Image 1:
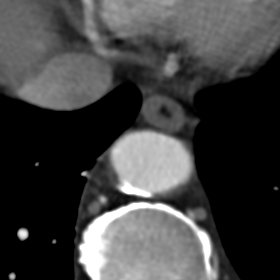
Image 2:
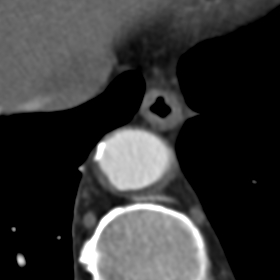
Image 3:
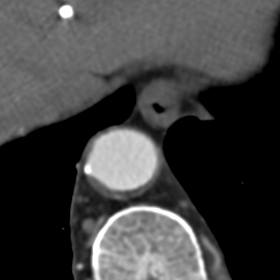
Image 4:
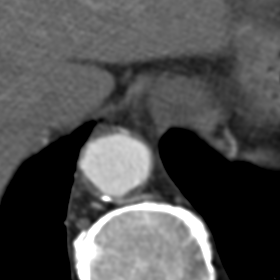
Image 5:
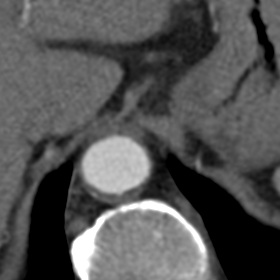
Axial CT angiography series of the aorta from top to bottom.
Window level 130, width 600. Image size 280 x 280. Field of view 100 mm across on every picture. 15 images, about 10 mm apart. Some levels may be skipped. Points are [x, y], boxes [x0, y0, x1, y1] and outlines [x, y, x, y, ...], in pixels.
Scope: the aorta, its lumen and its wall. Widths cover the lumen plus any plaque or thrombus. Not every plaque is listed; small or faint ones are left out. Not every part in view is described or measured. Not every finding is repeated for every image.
Image 4. Aorta [83, 130, 147, 200]: single lumen, without aneurysm or stenosis, diameter about 23 mm. Wall calcification: [106, 198], along the posterior wall.
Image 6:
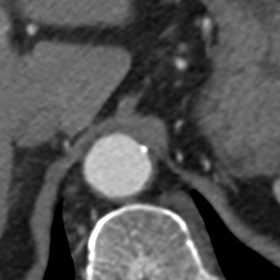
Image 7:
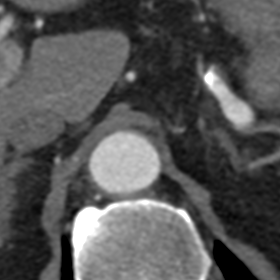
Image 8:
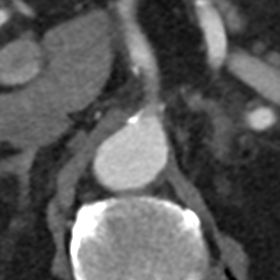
Image 7. Aorta [90, 133, 159, 191]: not aneurysmal, dissected or narrowed, 25 x 21 mm.
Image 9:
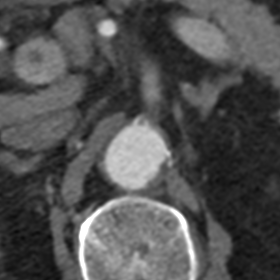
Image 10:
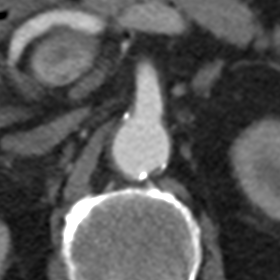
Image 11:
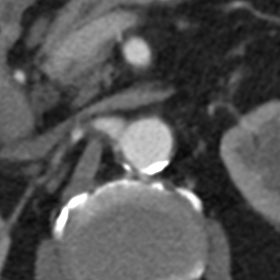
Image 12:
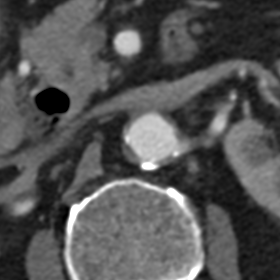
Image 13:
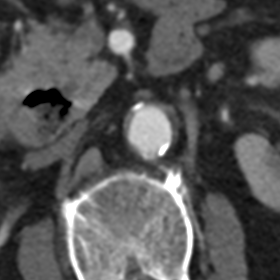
Image 9. Aorta [107, 120, 170, 187]: single lumen, without aneurysm or stenosis, measuring 24 by 20 mm.
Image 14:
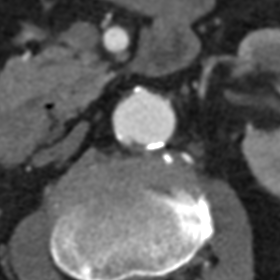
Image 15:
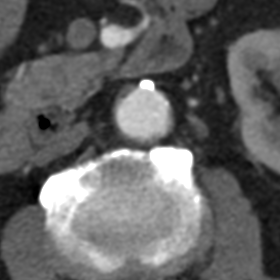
Image 14. Abdominal aorta [115, 90, 172, 147]: not aneurysmal, dissected or narrowed, diameter about 21 mm. Wall calcification: [152, 146], on the left posterior side.
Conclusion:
No aneurysm, dissection or stenosis on these images. Atherosclerosis, with calcified and non-calcified wall material.